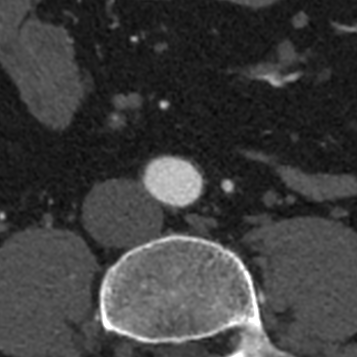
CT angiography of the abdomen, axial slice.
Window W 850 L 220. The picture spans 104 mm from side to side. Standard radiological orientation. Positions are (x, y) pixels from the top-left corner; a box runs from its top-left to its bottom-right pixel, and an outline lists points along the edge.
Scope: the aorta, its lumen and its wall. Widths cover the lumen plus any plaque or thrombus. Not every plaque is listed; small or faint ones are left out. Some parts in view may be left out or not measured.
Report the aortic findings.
Abdominal aorta (145, 158)-(201, 206): no aneurysm, dissection or stenosis, measuring 17 by 14 mm. Patent lumen: about 420 HU.